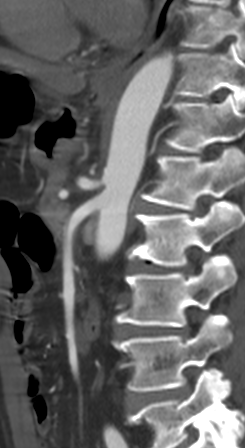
Sagittal CT angiogram reformat of the abdominal aorta.
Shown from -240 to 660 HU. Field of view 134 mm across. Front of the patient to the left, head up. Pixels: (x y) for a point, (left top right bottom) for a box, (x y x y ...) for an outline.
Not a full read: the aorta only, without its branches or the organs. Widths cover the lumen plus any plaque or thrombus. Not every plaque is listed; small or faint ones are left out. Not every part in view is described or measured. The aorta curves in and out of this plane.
FINDINGS
Aorta from the diaphragm to the abdominal part outline (165 55 173 56 172 70 148 130 143 164 127 204 124 234 115 250 110 255 102 257 96 247 95 231 99 215 96 209 99 195 104 189 101 180 109 155 116 111 122 95 133 77 146 63 155 57 164 57): not aneurysmal, dissected or narrowed, greatest width here about 21 mm.
Summary:
No aneurysm, dissection or stenosis here.